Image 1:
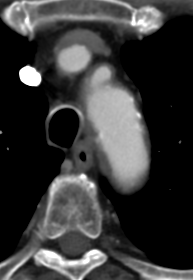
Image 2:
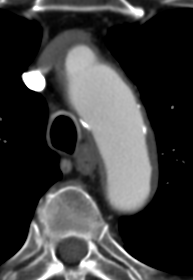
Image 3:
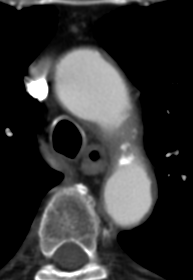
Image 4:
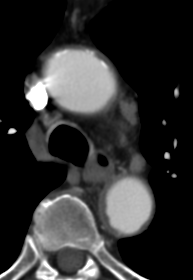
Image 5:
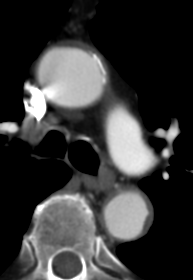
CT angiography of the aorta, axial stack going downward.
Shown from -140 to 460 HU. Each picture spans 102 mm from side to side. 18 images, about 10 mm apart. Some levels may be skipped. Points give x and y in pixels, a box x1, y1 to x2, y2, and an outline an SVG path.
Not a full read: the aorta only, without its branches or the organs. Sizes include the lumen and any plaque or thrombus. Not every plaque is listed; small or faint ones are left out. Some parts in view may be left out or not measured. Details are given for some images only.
Image 2. Aortic arch outline M77 46H92L118 65L135 88L151 128L157 151L156 188L150 199L137 212L122 213L110 208L105 200L108 191V172L104 158L94 134L77 120V111L71 102L69 93L66 59L69 52Z: not aneurysmal, dissected or narrowed, seen along its length, about 33 mm in width. Non-calcified plaque or thrombus: (x=103, y=58); (x=152, y=152). Calcified plaque: (x=84, y=124); (x=144, y=129).
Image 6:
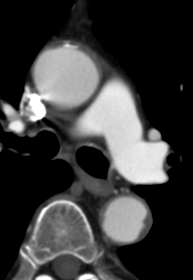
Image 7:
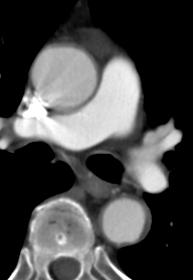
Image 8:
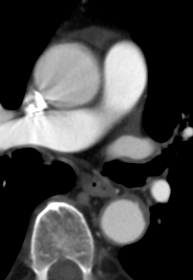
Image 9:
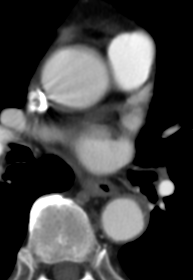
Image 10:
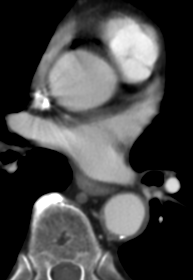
Image 8. Ascending aorta x1=36 y1=45 x2=99 y2=106: no aneurysm, dissection or stenosis, measuring 34 by 33 mm. Descending thoracic aorta x1=98 y1=192 x2=148 y2=243: not aneurysmal, dissected or narrowed, about 27 mm across. Contrast-filled lumen: (x=123, y=221). Non-calcified plaque or thrombus: (x=129, y=197), on the anterior side.
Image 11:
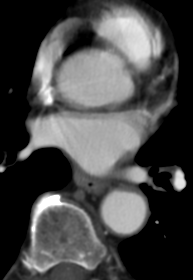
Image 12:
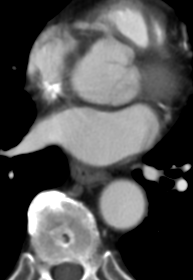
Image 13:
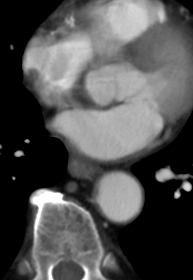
Image 12. Descending thoracic aorta x1=101 y1=181 x2=143 y2=227: single lumen, without aneurysm or stenosis, measuring 25 by 23 mm.
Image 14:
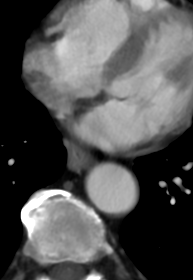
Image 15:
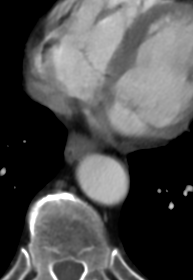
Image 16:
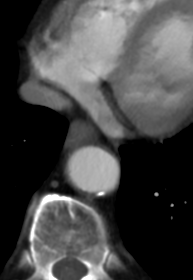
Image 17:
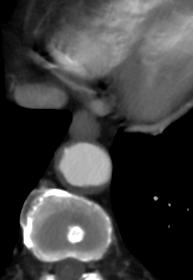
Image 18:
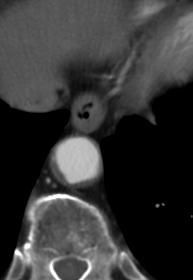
Image 16. Descending thoracic aorta x1=70 y1=147 x2=117 y2=194: single lumen, without aneurysm or stenosis, measuring 27 by 24 mm. Calcified plaque: (x=101, y=193), along the posterior wall.
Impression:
Mild dilatation of the aortic arch and descending thoracic aorta, seen from images 3 to 4. Borderline calibre of the ascending aorta, seen from images 4 to 6. No dissection or stenosis on these images. Atherosclerosis, with calcified plaque and non-calcified plaque or thrombus.